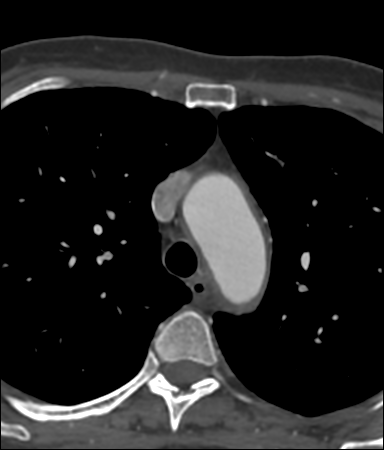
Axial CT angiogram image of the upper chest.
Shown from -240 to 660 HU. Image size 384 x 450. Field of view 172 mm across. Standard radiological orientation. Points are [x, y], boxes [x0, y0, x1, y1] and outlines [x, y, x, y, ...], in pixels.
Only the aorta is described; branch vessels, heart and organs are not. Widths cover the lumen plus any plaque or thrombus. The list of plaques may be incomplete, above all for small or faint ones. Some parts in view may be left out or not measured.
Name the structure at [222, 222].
Lumen of the aortic arch.
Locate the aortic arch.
[185, 177, 263, 299].
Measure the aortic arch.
Cut lengthwise, about 26 mm wide.
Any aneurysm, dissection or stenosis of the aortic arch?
No aneurysm, dissection or stenosis.
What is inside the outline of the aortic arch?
Lumen: about 370 HU.